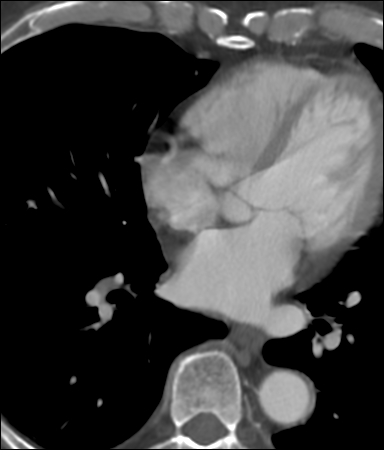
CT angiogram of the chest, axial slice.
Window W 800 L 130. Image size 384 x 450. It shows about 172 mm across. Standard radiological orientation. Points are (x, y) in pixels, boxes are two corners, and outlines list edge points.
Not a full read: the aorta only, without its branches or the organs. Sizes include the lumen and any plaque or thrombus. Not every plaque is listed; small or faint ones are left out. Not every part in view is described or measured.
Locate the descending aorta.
(261, 372)-(312, 420).
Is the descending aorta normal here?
Single lumen, without aneurysm or stenosis.
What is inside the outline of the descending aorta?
Contrast-filled lumen: about 290 HU.
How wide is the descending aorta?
Measuring 24 by 21 mm.